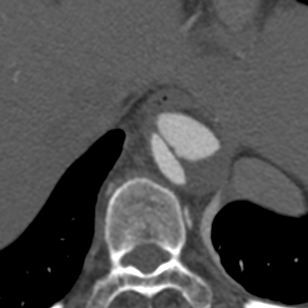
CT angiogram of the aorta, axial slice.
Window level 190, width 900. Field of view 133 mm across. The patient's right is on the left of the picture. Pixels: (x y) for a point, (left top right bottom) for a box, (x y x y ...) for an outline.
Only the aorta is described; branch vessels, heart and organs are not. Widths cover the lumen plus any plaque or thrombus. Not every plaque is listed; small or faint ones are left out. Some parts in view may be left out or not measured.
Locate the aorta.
Outline (164 114 189 117 203 125 222 147 223 177 209 193 193 193 185 185 174 182 159 167 153 154 151 137).
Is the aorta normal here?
Dissection.
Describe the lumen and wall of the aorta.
True lumen: outline (155 133 178 162 183 172 183 182 174 182 159 167 151 145), along the right wall, about 370 HU. False lumen: outline (164 114 181 114 203 125 214 136 219 147 211 154 193 160 178 155 175 147 159 130 158 124), on the anterior side, near 360 HU. Non-calcified wall material: outline (220 147 223 150 222 180 209 193 193 193 186 186 184 163 214 159 214 152), along the left posterior wall, near 40 HU.
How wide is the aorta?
About 27 mm wide, cut at a slant.